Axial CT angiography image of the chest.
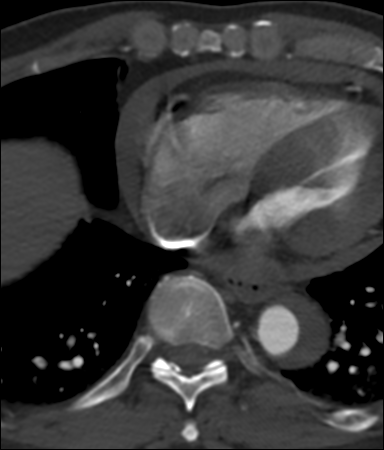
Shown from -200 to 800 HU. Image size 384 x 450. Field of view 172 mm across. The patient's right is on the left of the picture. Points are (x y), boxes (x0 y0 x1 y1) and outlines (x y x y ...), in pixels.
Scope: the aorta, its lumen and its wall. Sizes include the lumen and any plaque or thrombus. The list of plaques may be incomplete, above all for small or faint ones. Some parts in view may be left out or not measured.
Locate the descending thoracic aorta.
(257 296 324 366).
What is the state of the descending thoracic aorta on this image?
Non-enhancing thickening of the wall.
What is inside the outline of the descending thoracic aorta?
Patent lumen: outline (272 306 286 308 297 321 296 341 281 354 270 354 257 340 261 314), on the right side, taking 45% of the vessel's area, near 470 HU. Wall thickening: (314 335), along the left wall, about 50 HU.
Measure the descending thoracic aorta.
About 31 mm across.